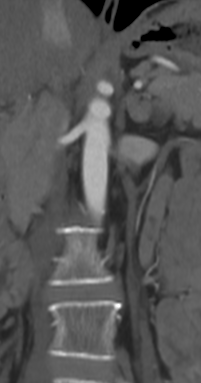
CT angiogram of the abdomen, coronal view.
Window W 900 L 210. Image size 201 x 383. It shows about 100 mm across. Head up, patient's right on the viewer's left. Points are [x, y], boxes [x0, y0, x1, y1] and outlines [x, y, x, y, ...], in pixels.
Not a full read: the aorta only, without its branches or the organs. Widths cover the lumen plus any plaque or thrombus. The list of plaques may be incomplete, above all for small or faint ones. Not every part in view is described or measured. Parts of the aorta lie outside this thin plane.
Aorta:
Abdominal aorta outline [90, 103, 105, 106, 108, 111, 105, 124, 109, 142, 106, 153, 105, 194, 100, 215, 95, 215, 90, 209, 83, 181, 83, 151, 86, 144, 86, 131, 83, 129]: no aneurysm, dissection or stenosis, cut off-center by this plane.
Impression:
No aneurysm, dissection or stenosis here.